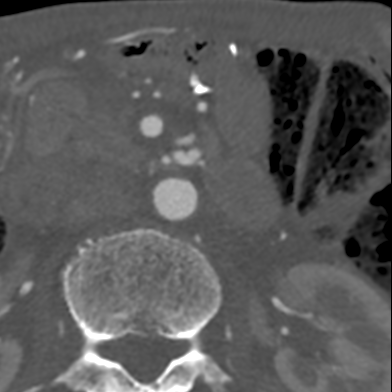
CT angiography of the abdomen, axial slice.
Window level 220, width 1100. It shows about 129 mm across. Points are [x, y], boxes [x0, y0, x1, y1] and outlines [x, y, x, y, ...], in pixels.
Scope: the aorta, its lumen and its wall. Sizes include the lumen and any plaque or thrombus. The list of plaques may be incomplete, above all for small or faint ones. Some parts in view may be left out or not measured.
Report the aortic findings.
Abdominal aorta [154, 180, 194, 218]: not aneurysmal, dissected or narrowed, measuring 14 by 13 mm.